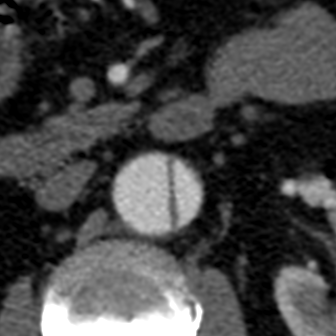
Transverse CT angiogram image through the abdomen.
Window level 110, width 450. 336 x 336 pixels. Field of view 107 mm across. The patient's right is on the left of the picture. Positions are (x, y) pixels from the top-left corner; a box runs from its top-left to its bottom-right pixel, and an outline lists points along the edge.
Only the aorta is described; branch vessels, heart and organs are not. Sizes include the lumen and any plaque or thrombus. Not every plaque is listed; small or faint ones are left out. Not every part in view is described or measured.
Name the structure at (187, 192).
True lumen of the abdominal aorta.
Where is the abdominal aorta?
Outline (147, 155) (176, 159) (200, 185) (196, 212) (185, 223) (160, 234) (139, 232) (121, 216) (115, 204) (117, 177) (135, 159).
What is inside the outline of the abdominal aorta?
True lumen: (187, 192), along the left wall. False lumen: outline (147, 155) (166, 157) (169, 179) (167, 209) (171, 229) (151, 234) (133, 228) (115, 204) (117, 177) (135, 159), along the right wall, about 200 HU.
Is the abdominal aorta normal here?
Dissection.
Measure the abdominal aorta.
Diameter about 26 mm.